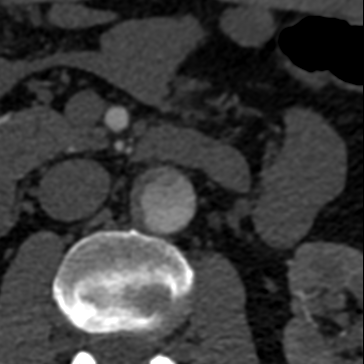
CT angiogram of the abdomen, axial slice.
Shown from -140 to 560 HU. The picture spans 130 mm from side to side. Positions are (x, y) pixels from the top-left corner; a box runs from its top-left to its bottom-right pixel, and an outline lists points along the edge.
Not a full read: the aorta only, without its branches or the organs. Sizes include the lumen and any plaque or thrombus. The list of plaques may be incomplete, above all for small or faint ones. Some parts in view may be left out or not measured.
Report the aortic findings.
Abdominal aorta outline (159, 168) (174, 170) (183, 176) (195, 197) (193, 212) (187, 222) (166, 233) (151, 231) (138, 222) (130, 204) (132, 189) (138, 180): no aneurysm, dissection or stenosis, 23 x 23 mm. Contrast-filled lumen: outline (179, 180) (189, 187) (193, 195) (191, 215) (172, 231) (152, 229) (145, 221) (147, 215) (141, 197) (155, 185) (164, 196) (170, 191) (177, 193) (180, 189) (175, 184), on the left posterior side, near 210 HU. Non-calcified plaque or thrombus: (163, 177), on the anterior side, about 70 HU.